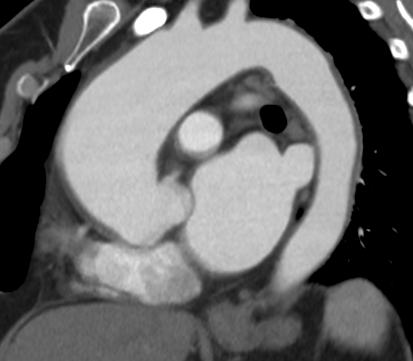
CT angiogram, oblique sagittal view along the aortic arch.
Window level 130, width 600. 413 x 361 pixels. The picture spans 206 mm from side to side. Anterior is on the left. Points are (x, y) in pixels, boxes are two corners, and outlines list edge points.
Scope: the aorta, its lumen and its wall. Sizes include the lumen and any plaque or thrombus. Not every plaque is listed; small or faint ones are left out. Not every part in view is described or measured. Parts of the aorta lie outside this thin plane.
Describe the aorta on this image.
Aorta from the ascending part to the arch: outline (239, 11) (244, 11) (247, 24) (278, 24) (273, 75) (264, 65) (249, 65) (197, 98) (153, 152) (157, 188) (73, 188) (63, 157) (63, 136) (72, 109) (97, 76) (150, 36) (171, 29) (180, 16) (195, 16) (201, 28) (208, 29)
- finding: aneurysm
- size: up to about 46 mm wide on this picture
Aorta from the arch to the descending thoracic part: outline (279, 24) (312, 44) (327, 63) (334, 82) (343, 84) (351, 108) (357, 114) (362, 144) (361, 167) (353, 187) (351, 220) (342, 237) (304, 275) (285, 287) (279, 277) (284, 251) (311, 210) (321, 174) (321, 147) (307, 114) (274, 77)
- finding: single lumen, without aneurysm or stenosis
- size: greatest width here about 26 mm
- non-calcified wall material: outline (339, 84) (343, 84) (347, 99) (352, 104) (351, 108) (357, 114) (362, 144) (359, 156) (361, 167) (353, 187) (355, 192) (351, 220) (343, 231) (341, 229) (346, 212) (348, 182) (351, 177) (356, 144) (351, 114) (339, 90)